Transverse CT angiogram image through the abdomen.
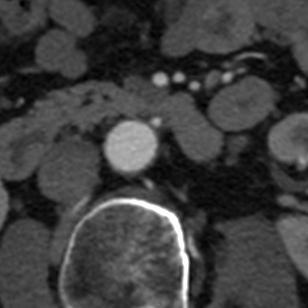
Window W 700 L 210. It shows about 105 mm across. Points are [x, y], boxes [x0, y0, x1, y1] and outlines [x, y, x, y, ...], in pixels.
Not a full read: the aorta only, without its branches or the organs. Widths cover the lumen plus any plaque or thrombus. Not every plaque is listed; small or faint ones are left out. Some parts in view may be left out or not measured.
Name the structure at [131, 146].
Lumen of the abdominal aorta.
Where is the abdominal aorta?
[109, 123, 155, 169].
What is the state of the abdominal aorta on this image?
No aneurysm, dissection or stenosis.
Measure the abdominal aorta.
Measuring 17 by 15 mm.
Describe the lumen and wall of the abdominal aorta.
Lumen: near 320 HU.